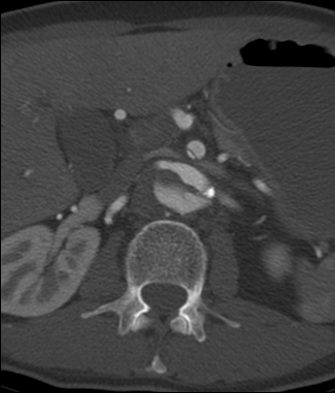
Axial CT angiogram image of the abdomen.
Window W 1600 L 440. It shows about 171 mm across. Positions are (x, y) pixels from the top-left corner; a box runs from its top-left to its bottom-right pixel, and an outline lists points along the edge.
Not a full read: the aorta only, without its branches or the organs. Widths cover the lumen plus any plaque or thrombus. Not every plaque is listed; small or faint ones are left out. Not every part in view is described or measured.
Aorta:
Abdominal aorta outline (170, 161) (194, 166) (207, 178) (218, 193) (218, 198) (190, 213) (180, 214) (176, 211) (168, 211) (156, 198) (153, 186) (156, 183) (166, 185) (172, 181) (173, 176) (168, 169): dissection, with two lumens, 31 x 26 mm. True lumen: (173, 167), on the anterior side. False lumen: (177, 199), along the right posterior wall, near 500 HU. Wall calcification: (211, 191), along the left wall.
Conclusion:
Dissection of the abdominal aorta. Aortic wall calcification.